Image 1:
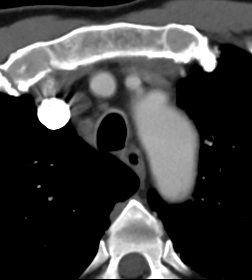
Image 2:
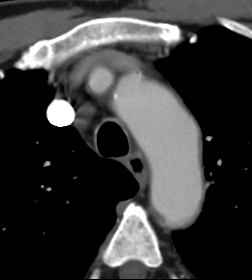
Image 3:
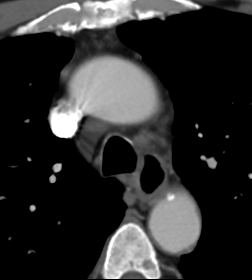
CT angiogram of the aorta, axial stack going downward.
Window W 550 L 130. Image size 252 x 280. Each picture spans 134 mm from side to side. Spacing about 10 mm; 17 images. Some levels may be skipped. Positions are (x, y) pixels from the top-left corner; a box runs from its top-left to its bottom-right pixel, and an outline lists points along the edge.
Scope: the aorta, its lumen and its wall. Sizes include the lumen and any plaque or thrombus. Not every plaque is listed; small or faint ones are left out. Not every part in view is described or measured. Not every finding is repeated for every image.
Image 3. Ascending aorta (72, 59)-(154, 122): no aneurysm, dissection or stenosis, about 33 mm wide, cut at a slant. Descending thoracic aorta (149, 192)-(201, 255): no aneurysm, dissection or stenosis, short axis about 27 mm (oblique cut). Non-calcified plaque or thrombus: (161, 248), on the right posterior side; (192, 247), on the left posterior side. Wall calcification: (171, 197), along the anterior wall.
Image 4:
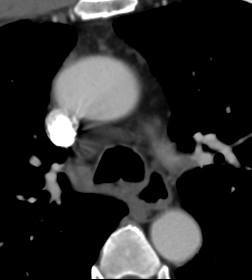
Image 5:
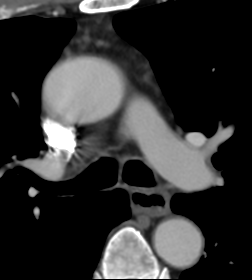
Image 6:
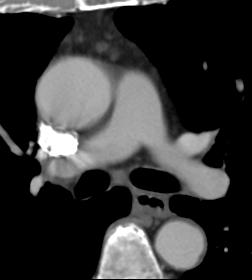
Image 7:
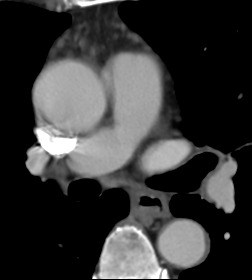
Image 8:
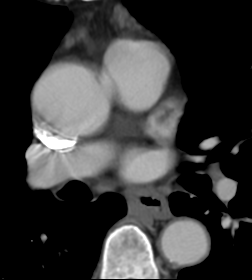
Image 7. Ascending aorta (34, 62)-(103, 131): slightly wide (borderline), with no dissection or stenosis, 38 x 35 mm. Descending thoracic aorta (159, 221)-(208, 266): not aneurysmal, dissected or narrowed, measuring 27 by 24 mm. Non-calcified plaque or thrombus: (206, 243), along the left wall.
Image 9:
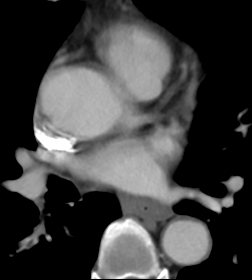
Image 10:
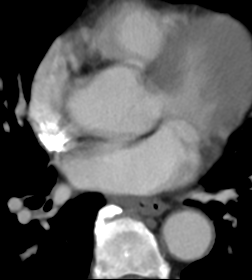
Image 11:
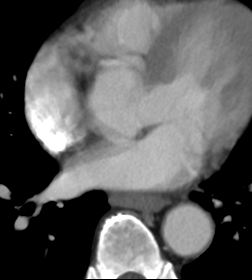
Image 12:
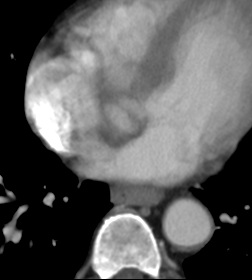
Image 9. Proximal ascending aorta (43, 69)-(111, 136): borderline calibre; not dissected or narrowed, diameter about 37 mm. Descending thoracic aorta (161, 216)-(212, 264): not aneurysmal, dissected or narrowed, 28 x 26 mm. Lumen: (185, 242). Non-calcified plaque or thrombus: (208, 229), along the left anterior wall.
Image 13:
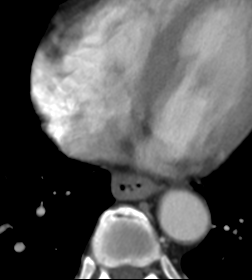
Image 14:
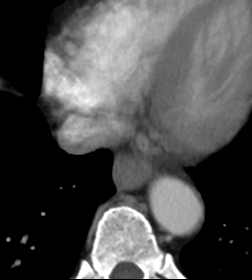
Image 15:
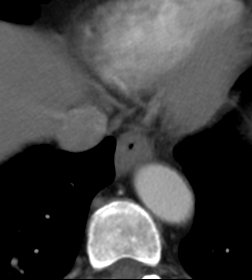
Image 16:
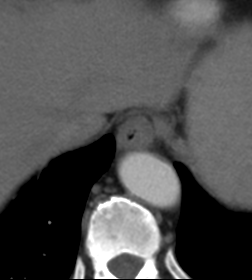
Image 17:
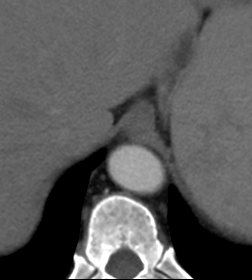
Image 16. Aorta (115, 150)-(182, 209): no aneurysm, dissection or stenosis, about 24 mm wide, cut at a slant. Lumen: (149, 178). Non-calcified plaque or thrombus: (123, 157), on the right anterior side; (178, 197), on the left posterior side.
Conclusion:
Borderline calibre of the ascending aorta, seen from images 6 to 9. No dissection or stenosis on these images. Atherosclerosis, with calcified and non-calcified wall material.